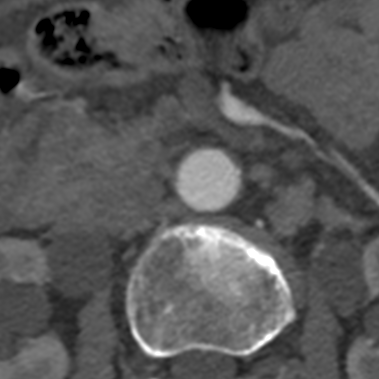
Transverse CT angiography image through the abdomen.
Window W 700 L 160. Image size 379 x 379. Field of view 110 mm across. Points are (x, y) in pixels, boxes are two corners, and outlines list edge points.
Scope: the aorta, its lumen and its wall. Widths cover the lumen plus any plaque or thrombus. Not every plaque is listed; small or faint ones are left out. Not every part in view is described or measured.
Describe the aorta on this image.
Abdominal aorta: (179, 150)-(238, 209)
- finding: single lumen, without aneurysm or stenosis
- size: measuring 18 by 17 mm